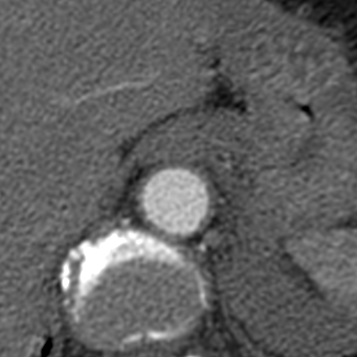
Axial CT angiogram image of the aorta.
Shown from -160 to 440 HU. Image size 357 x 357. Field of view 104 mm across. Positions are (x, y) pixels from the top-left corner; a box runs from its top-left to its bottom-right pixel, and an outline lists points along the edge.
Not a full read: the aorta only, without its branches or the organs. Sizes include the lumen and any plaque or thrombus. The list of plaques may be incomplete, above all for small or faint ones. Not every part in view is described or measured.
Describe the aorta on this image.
Aorta (143, 169)-(206, 233): single lumen, without aneurysm or stenosis, diameter about 19 mm.